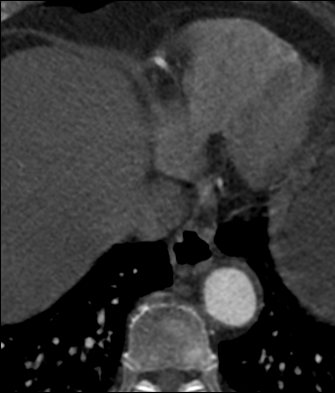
Axial CT angiogram image of the aorta.
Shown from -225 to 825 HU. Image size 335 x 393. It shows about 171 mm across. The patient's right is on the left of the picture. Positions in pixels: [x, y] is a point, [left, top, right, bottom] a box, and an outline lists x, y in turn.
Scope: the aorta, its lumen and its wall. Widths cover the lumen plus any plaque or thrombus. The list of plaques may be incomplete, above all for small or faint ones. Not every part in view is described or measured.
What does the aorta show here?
Aorta [204, 269, 254, 325]: not aneurysmal, dissected or narrowed, measuring 30 by 26 mm. Lumen: about 500 HU.